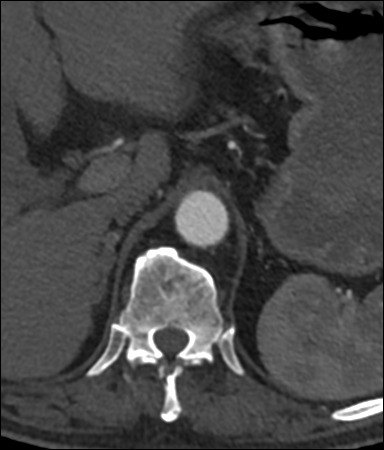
Axial CT angiography image of the aorta.
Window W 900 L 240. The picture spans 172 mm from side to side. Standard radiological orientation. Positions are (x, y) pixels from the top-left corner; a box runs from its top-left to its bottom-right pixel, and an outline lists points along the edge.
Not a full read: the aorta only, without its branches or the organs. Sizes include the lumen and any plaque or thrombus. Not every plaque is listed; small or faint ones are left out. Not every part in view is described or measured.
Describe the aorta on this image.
Aorta outline (192, 192) (209, 192) (224, 206) (227, 213) (227, 228) (214, 243) (193, 243) (177, 228) (177, 210): single lumen, without aneurysm or stenosis, diameter about 24 mm. Contrast-filled lumen: near 370 HU.